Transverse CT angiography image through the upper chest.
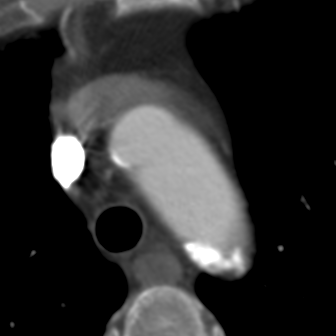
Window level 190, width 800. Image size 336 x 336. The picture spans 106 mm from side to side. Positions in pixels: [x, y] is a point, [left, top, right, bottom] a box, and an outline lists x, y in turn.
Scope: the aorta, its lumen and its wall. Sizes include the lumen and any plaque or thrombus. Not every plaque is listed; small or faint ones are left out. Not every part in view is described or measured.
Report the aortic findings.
Aortic arch outline [143, 105, 162, 109, 189, 129, 223, 172, 238, 206, 235, 237, 246, 252, 246, 261, 237, 272, 215, 274, 203, 270, 166, 221, 158, 208, 158, 197, 136, 178, 141, 148, 132, 112]: not aneurysmal, dissected or narrowed, cut lengthwise, about 23 mm wide. Calcified plaque: [209, 256].